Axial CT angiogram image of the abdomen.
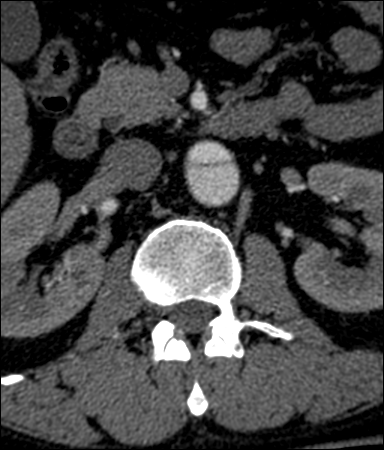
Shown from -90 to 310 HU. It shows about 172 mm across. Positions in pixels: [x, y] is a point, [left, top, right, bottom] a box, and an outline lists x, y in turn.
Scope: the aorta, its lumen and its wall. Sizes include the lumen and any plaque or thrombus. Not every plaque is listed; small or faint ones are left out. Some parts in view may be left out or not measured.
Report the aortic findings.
Abdominal aorta [188, 143, 237, 204]: dissection, measuring 29 by 22 mm. True lumen: [207, 153], along the anterior wall, near 180 HU. False lumen: outline [188, 165, 235, 167, 236, 191, 227, 201, 220, 204, 203, 203, 191, 191], on the posterior side, near 160 HU.